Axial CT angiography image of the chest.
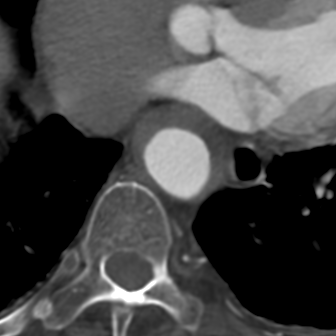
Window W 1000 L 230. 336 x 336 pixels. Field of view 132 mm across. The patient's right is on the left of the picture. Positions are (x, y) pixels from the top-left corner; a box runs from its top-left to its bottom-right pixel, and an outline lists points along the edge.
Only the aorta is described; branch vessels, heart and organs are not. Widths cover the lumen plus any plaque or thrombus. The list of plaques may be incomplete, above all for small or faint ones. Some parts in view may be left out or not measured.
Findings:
Descending thoracic aorta (134, 106)-(223, 200): mild dilatation, about 34 mm wide, cut at a slant. Lumen: outline (165, 128) (179, 128) (194, 133) (203, 140) (208, 150) (208, 178) (201, 190) (187, 199) (166, 192) (147, 171) (144, 161) (146, 145) (158, 131). Non-calcified plaque or thrombus: (182, 118), along the anterior wall, near 50 HU.
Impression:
Mild dilatation of the descending thoracic aorta. Atherosclerosis, with non-calcified plaque or thrombus.